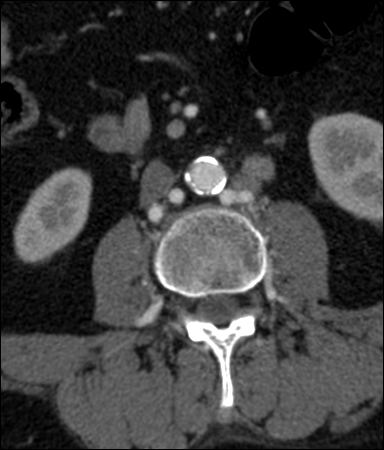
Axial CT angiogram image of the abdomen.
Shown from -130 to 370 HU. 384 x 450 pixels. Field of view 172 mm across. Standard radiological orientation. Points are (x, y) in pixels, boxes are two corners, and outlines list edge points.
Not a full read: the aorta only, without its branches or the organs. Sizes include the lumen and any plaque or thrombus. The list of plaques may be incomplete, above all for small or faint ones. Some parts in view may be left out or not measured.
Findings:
Abdominal aorta (185, 156)-(227, 194): luminal narrowing, diameter about 18 mm. Calcified plaque: (187, 176), on the right side; (210, 159), along the anterior wall; (216, 190), along the left posterior wall.
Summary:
Stenosis of the abdominal aorta. Aortic wall calcification.